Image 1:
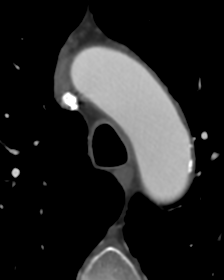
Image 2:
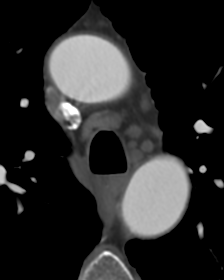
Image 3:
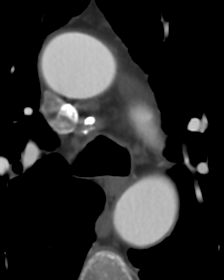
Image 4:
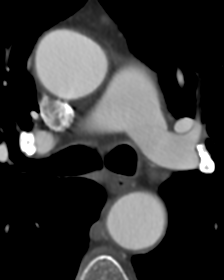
Axial CT angiogram series of the aorta from top to bottom.
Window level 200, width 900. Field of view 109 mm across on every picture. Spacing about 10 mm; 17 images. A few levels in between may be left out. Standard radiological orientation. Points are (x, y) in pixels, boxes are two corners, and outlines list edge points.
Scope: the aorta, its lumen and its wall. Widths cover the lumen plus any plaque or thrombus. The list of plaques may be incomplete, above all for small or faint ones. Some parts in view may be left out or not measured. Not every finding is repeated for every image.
Image 4. Ascending aorta outline (56, 30) (73, 31) (83, 35) (98, 45) (103, 52) (106, 60) (105, 74) (92, 91) (80, 96) (55, 94) (39, 78) (37, 72) (39, 44) (49, 33): not aneurysmal, dissected or narrowed, diameter about 34 mm. Descending aorta outline (130, 194) (150, 195) (162, 209) (160, 235) (152, 244) (141, 248) (123, 246) (112, 236) (108, 228) (111, 209) (120, 199): unremarkable, 28 x 26 mm.
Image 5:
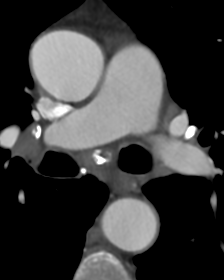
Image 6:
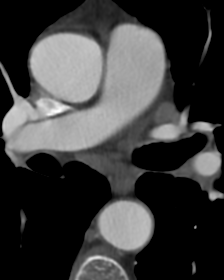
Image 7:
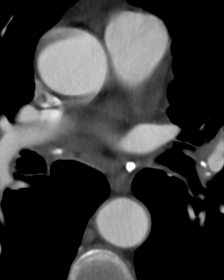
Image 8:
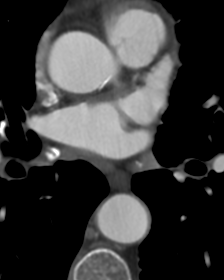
Image 8. Proximal ascending aorta outline (68, 33) (84, 33) (96, 38) (117, 63) (116, 74) (100, 88) (74, 92) (59, 87) (52, 80) (49, 73) (50, 51) (55, 42): single lumen, without aneurysm or stenosis, 33 x 29 mm. Descending aorta outline (118, 195) (135, 199) (146, 213) (145, 232) (136, 240) (114, 240) (105, 235) (100, 228) (101, 208) (111, 198): unremarkable, about 23 mm across.
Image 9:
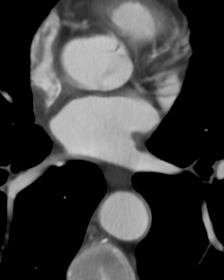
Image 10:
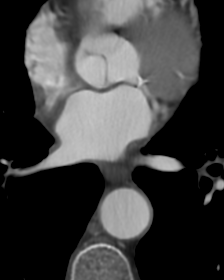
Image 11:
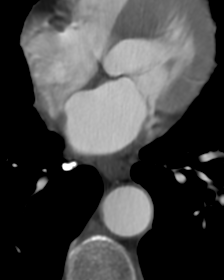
Image 9. Proximal ascending aorta outline (98, 35) (112, 35) (124, 48) (124, 54) (131, 63) (131, 73) (118, 87) (109, 89) (81, 87) (64, 68) (63, 51) (71, 41) (95, 38): single lumen, without aneurysm or stenosis, about 27 mm wide, cut at a slant. Descending aorta outline (120, 192) (133, 195) (146, 210) (146, 227) (136, 238) (118, 237) (101, 224) (101, 209) (106, 200) (111, 195): unremarkable, 24 x 22 mm.
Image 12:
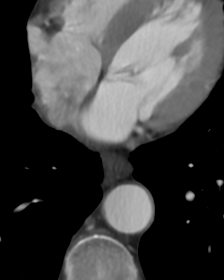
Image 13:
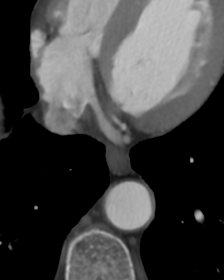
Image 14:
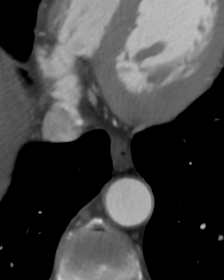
Image 13. Descending aorta outline (125, 183) (141, 185) (147, 192) (150, 202) (150, 213) (147, 219) (131, 229) (124, 229) (115, 224) (107, 212) (111, 192) (119, 184): unremarkable, about 22 mm across.
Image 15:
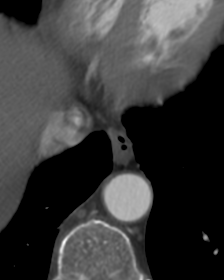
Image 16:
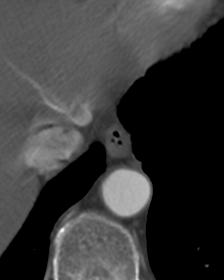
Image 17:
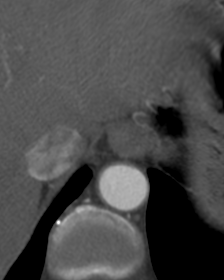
Image 15. Descending aorta outline (124, 174) (139, 177) (149, 190) (147, 208) (135, 219) (116, 217) (106, 202) (108, 184): normal, about 22 mm across.
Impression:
No aneurysm, dissection or stenosis on these images. Calcified plaque.